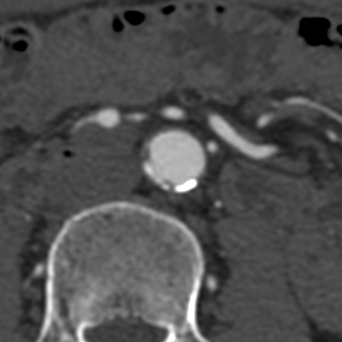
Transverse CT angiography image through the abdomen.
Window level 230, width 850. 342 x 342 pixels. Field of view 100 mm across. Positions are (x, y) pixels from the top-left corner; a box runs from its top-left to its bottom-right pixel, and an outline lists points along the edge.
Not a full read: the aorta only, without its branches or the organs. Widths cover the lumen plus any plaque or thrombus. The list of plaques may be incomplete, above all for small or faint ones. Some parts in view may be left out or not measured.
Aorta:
Abdominal aorta (141, 133)-(202, 191): single lumen, without aneurysm or stenosis, 18 x 17 mm. Contrast-filled lumen: near 400 HU. Wall calcification: (190, 184), along the posterior wall.
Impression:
No aneurysm, dissection or stenosis here. Atherosclerosis, with calcified plaque.